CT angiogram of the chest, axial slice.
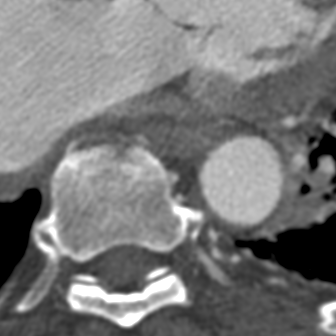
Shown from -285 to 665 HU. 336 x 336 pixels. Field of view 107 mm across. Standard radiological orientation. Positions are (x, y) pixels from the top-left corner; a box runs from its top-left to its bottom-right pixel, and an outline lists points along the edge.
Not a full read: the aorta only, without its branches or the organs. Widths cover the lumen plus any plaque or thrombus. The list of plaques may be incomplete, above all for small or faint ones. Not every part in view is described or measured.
Aorta:
Descending thoracic aorta (205, 140)-(280, 221): not aneurysmal, dissected or narrowed, measuring 26 by 24 mm. Lumen: near 400 HU.
IMPRESSION
No aneurysm, dissection or stenosis here.